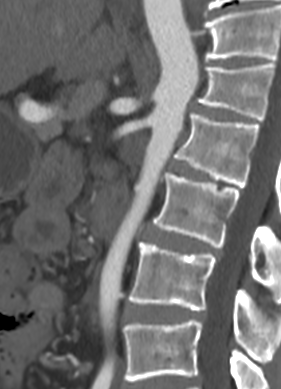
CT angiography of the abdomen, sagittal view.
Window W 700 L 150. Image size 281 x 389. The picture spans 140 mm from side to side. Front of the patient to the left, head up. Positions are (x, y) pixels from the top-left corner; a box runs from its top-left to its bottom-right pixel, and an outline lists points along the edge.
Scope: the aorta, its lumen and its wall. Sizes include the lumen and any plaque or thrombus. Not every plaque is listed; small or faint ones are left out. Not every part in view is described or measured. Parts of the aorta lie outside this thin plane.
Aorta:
Aorta from the descending thoracic part to the abdominal part outline (143, 0) (181, 0) (197, 58) (198, 81) (186, 105) (182, 129) (127, 250) (113, 324) (106, 331) (100, 314) (101, 271) (134, 201) (152, 134) (146, 126) (147, 115) (155, 106) (152, 93) (162, 73): no aneurysm, dissection or stenosis, greatest width here about 19 mm.
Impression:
No aneurysm, dissection or stenosis here.